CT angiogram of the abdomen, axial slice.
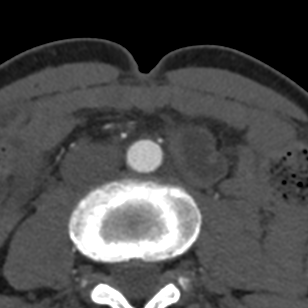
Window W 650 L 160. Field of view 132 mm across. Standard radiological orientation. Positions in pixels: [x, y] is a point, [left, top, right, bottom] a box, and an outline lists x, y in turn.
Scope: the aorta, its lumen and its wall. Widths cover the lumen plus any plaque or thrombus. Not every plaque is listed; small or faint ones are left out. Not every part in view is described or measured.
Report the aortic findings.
[{"segment": "abdominal aorta", "location": "[129, 141, 160, 170]", "finding": "normal", "size": "about 13 mm across"}]